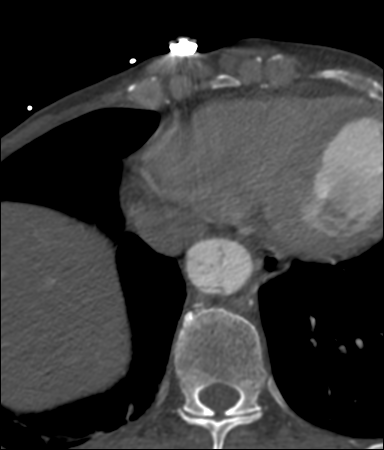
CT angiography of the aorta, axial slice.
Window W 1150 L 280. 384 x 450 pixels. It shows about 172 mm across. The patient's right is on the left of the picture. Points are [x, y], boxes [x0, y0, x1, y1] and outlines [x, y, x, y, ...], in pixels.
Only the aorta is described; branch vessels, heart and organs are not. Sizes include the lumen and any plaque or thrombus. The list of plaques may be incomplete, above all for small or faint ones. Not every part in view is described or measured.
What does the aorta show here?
Aorta outline [210, 239, 234, 240, 242, 245, 255, 261, 255, 269, 249, 278, 233, 293, 201, 294, 188, 277, 188, 250, 196, 242]: dissected, with a true and a false lumen, about 25 mm wide, cut at a slant. True lumen: outline [210, 239, 218, 240, 221, 258, 209, 275, 190, 279, 186, 270, 186, 254, 196, 242], along the right anterior wall. False lumen: outline [220, 239, 234, 240, 242, 245, 249, 253, 254, 269, 243, 286, 233, 293, 207, 294, 195, 285, 194, 281, 209, 276, 218, 267, 222, 258], along the left posterior wall, near 450 HU.